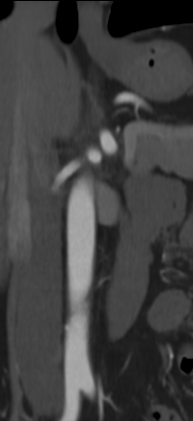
Coronal CT angiogram reformat of the abdominal aorta.
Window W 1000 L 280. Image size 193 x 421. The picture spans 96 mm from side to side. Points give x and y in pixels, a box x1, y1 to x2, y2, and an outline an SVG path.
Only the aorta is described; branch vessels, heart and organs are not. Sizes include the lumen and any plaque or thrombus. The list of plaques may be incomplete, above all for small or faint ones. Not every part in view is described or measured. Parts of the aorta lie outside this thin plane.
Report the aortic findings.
Abdominal aorta x1=64 y1=179 x2=94 y2=392: single lumen, without aneurysm or stenosis, up to about 14 mm wide on this picture. Non-calcified plaque or thrombus: (x=69, y=313); outline M88 290L91 291L90 302L92 303L89 315L85 309V297Z.